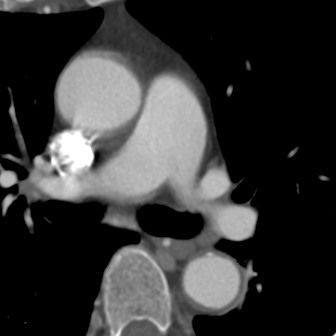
Axial CT angiography image of the chest.
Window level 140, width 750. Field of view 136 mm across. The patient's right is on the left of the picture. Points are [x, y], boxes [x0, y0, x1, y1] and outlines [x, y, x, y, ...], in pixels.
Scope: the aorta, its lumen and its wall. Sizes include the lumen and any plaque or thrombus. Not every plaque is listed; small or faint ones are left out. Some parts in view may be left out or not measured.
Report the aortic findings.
Ascending aorta outline [85, 56, 100, 56, 122, 65, 140, 88, 137, 111, 118, 127, 106, 130, 95, 138, 86, 138, 73, 128, 58, 100, 61, 77, 73, 61]: single lumen, without aneurysm or stenosis, measuring 33 by 32 mm.
Descending thoracic aorta outline [207, 252, 236, 260, 246, 275, 246, 292, 241, 302, 226, 312, 202, 309, 187, 294, 184, 285, 187, 265]: not aneurysmal, dissected or narrowed, diameter about 25 mm. Contrast-filled lumen: [212, 281], near 290 HU. Non-calcified wall material: [241, 293], along the left posterior wall.